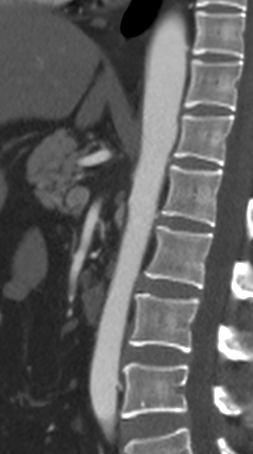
CT angiogram of the abdomen, sagittal view.
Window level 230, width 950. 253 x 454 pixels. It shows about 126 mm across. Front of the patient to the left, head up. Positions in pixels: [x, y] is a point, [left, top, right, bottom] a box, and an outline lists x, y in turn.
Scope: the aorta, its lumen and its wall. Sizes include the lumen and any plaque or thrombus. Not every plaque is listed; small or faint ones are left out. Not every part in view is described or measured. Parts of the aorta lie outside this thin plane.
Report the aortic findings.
Aorta from the diaphragm to the abdominal part outline [169, 14, 177, 14, 183, 22, 188, 46, 177, 135, 164, 169, 156, 215, 130, 292, 118, 362, 116, 420, 98, 420, 90, 395, 91, 364, 99, 322, 127, 223, 127, 202, 140, 155, 146, 57, 155, 30]: unremarkable, greatest width here about 20 mm.